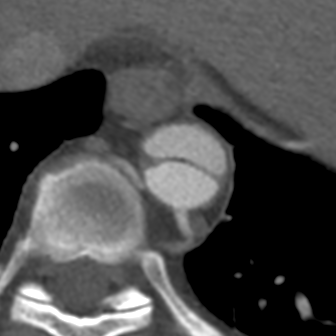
CT angiogram of the chest, axial slice.
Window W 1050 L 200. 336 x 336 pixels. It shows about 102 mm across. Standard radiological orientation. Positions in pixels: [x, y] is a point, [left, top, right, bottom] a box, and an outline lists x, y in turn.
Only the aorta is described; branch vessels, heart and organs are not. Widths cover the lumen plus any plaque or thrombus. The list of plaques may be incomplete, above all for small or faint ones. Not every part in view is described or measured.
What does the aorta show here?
Descending thoracic aorta [146, 124, 224, 209]: dissection, measuring 26 by 24 mm. True lumen: outline [170, 162, 205, 170, 218, 185, 215, 193, 201, 205, 188, 209, 164, 203, 146, 185, 146, 169], on the posterior side, about 400 HU. False lumen: [188, 143], along the anterior wall, about 330 HU.